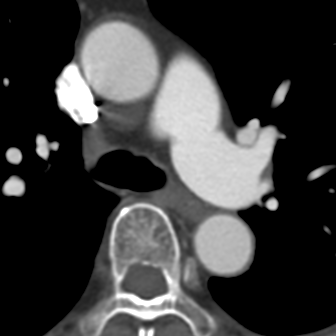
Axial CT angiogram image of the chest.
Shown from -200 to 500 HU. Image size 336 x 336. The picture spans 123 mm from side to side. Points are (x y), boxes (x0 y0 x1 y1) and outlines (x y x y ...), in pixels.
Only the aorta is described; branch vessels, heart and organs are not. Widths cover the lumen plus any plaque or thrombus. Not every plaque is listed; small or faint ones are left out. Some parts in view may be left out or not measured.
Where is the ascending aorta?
(83 23 155 99).
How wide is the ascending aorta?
29 x 26 mm.
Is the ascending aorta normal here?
Single lumen, without aneurysm or stenosis.
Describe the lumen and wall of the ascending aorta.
Patent lumen: about 310 HU.
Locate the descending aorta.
(197 217 249 271).
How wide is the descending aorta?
Measuring 21 by 19 mm.
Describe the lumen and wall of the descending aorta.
Patent lumen: near 300 HU.
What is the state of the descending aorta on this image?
No aneurysm, dissection or stenosis.